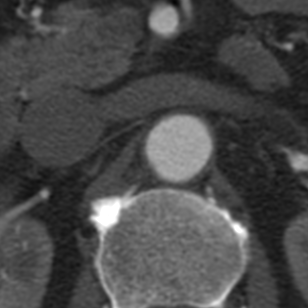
Axial CT angiogram image of the aorta.
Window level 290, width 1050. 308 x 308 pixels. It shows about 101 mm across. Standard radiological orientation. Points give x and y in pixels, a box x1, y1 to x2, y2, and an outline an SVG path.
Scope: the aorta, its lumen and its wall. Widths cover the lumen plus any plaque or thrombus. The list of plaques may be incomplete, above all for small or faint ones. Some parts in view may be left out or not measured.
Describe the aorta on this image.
Aorta x1=146 y1=116 x2=210 y2=180: not aneurysmal, dissected or narrowed, 22 x 21 mm.